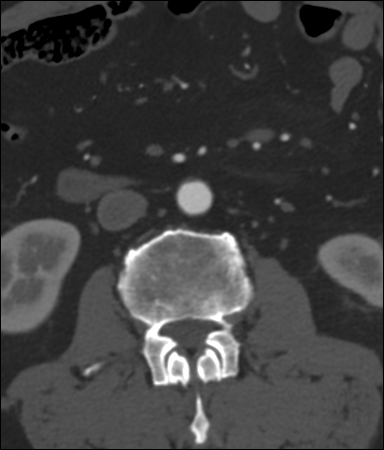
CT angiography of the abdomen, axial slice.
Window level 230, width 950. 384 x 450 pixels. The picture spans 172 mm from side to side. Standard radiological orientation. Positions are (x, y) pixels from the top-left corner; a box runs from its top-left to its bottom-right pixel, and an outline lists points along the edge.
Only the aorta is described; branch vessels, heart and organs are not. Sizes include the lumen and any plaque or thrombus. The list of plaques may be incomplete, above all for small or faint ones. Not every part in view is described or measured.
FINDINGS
Abdominal aorta (177, 182)-(210, 213): single lumen, without aneurysm or stenosis, measuring 15 by 14 mm. Contrast-filled lumen: near 410 HU.
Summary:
No aneurysm, dissection or stenosis here.